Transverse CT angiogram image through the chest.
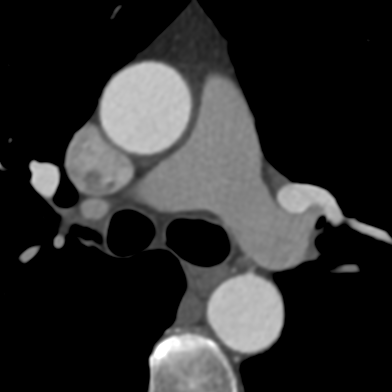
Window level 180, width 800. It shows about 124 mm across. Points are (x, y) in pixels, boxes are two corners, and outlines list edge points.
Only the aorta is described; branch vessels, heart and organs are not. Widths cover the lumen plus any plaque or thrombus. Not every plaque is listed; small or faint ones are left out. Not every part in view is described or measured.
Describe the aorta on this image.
Ascending aorta: (100, 61)-(189, 153)
- finding: no aneurysm, dissection or stenosis
- size: diameter about 29 mm
- lumen: near 380 HU
Descending thoracic aorta: (207, 275)-(282, 352)
- finding: single lumen, without aneurysm or stenosis
- size: 25 x 24 mm
- lumen: about 360 HU